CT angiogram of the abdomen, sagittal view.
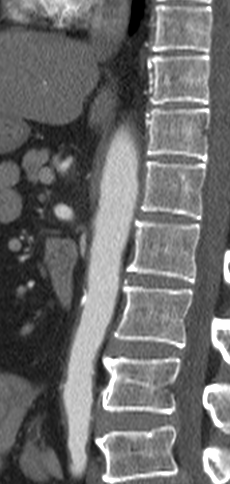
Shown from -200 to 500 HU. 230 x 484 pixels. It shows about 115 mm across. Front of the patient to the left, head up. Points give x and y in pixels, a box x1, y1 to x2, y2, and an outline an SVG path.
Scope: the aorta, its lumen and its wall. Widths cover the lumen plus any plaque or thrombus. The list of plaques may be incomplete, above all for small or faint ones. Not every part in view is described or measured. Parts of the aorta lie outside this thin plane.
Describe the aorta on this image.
Abdominal aorta outline M120 126H133L140 132V186L128 222V238L121 255L112 313L92 361V400L85 443H69V417L63 397L73 344L85 307L81 296L89 285L86 267L99 211L102 172L113 132Z: no aneurysm, dissection or stenosis, only partly in this plane. Non-calcified plaque or thrombus: outline M121 126H133L135 131L140 132L141 151L139 153H136L135 145L120 129Z, near 90 HU. Wall calcification: (x=84, y=298).